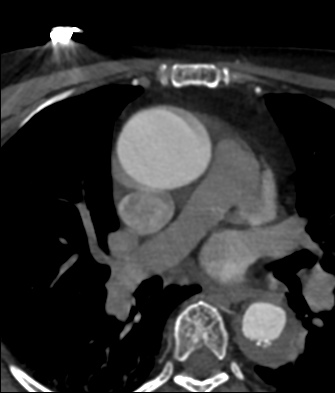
Transverse CT angiogram image through the chest.
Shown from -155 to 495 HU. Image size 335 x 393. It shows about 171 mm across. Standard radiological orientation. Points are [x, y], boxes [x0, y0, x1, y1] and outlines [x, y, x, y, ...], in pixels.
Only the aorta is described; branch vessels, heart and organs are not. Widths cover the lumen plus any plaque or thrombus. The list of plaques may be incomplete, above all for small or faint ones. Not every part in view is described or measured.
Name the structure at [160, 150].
Patent lumen of the ascending aorta.
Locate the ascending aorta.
[118, 109, 210, 189].
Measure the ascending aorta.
Short axis about 40 mm (oblique cut).
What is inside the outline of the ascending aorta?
Patent lumen: near 270 HU.
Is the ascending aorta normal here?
Wider than usual; no dissection or stenosis.
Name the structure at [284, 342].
Wall thickening in the descending thoracic aorta.
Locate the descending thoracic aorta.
[234, 295, 299, 363].
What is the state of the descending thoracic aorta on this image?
Non-enhancing wall thickening beside a narrowed lumen.
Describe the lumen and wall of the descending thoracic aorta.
Patent lumen: outline [254, 303, 274, 305, 281, 308, 285, 314, 285, 322, 281, 331, 269, 342, 245, 336, 242, 330, 245, 313], 40% of the cross-section, near 310 HU. Wall thickening: [284, 342], nearly circumferential.
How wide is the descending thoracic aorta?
35 x 33 mm.